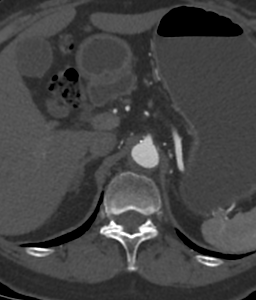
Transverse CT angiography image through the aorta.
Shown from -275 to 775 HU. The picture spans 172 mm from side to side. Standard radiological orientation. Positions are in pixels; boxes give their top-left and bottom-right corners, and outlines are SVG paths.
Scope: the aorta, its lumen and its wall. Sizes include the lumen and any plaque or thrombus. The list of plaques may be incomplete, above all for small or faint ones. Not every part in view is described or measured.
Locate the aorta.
x1=129 y1=136 x2=158 y2=169.
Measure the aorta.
Diameter about 21 mm.
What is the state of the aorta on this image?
No aneurysm, dissection or stenosis.
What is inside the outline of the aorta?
Patent lumen: about 470 HU.